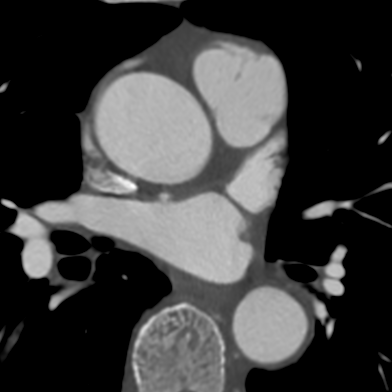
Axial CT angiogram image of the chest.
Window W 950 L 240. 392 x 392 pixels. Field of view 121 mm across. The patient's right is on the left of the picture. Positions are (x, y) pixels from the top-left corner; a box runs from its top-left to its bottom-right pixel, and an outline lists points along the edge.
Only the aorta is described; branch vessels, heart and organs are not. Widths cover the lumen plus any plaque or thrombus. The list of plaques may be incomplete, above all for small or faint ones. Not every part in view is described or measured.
FINDINGS
Proximal ascending aorta outline (131, 73) (161, 75) (181, 86) (199, 104) (210, 126) (210, 152) (203, 165) (181, 185) (155, 183) (129, 174) (100, 145) (96, 133) (100, 97) (115, 80): slightly wide (borderline), with no dissection or stenosis, 39 x 31 mm. Lumen: about 430 HU.
Descending thoracic aorta outline (259, 288) (287, 294) (305, 316) (301, 343) (278, 361) (250, 358) (235, 339) (237, 307): single lumen, without aneurysm or stenosis, 23 x 22 mm. Lumen: about 410 HU.
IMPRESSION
Borderline calibre of the proximal ascending aorta.